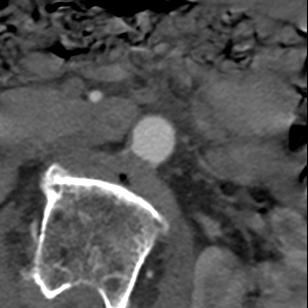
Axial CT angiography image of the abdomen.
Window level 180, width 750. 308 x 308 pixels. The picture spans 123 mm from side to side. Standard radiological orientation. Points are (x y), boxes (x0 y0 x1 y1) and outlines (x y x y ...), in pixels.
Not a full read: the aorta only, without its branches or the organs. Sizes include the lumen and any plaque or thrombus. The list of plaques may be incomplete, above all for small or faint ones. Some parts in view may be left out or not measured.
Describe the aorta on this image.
[{"segment": "abdominal aorta", "location": "(130 116 174 165)", "finding": "single lumen, without aneurysm or stenosis", "size": "about 19 mm across", "lumen": "near 290 HU"}]